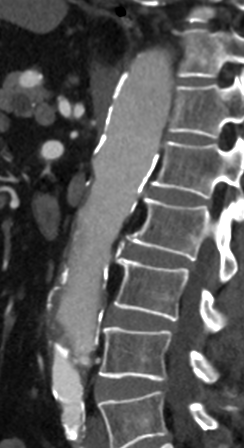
Sagittal CT angiography reformat of the abdominal aorta.
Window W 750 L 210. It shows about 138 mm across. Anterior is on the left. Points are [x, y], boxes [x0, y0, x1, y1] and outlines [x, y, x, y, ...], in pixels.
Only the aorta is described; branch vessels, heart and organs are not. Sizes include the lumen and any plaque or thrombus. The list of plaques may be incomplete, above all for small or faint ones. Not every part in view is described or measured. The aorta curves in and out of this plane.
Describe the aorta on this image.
[{"segment": "aorta from the diaphragm to the abdominal part", "location": "[44, 51, 173, 401]", "finding": "part of a dissection that this cut does not show well", "size": "up to about 34 mm wide on this picture", "true lumen": "[66, 378], about 380 HU", "false lumen": "outline [148, 51, 162, 51, 169, 59, 168, 117, 101, 270, 96, 313, 102, 316, 96, 319, 90, 365, 74, 365, 72, 345, 56, 315, 81, 232, 79, 211, 95, 180, 94, 158, 108, 139, 114, 101, 138, 54], near 250 HU", "non-calcified plaque or thrombus": "outline [61, 289, 63, 291, 60, 295, 55, 318, 61, 324, 68, 339, 51, 339, 45, 335, 45, 326, 50, 323, 45, 319, 46, 313, 49, 313, 53, 307, 51, 301, 55, 292]; [102, 295]", "wall calcification": "[55, 393]; [65, 353]; [103, 138]; [105, 274]; [133, 206]; [155, 160]"}]